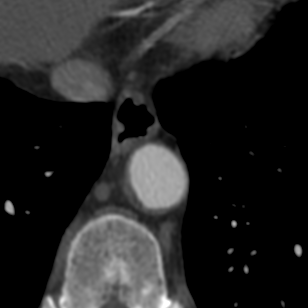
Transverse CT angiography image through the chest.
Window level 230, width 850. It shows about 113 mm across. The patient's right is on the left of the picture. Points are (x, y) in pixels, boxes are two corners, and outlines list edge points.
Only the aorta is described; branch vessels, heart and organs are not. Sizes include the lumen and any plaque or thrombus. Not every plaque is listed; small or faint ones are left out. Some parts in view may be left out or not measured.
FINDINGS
Descending aorta (128, 145)-(185, 209): single lumen, without aneurysm or stenosis, 24 x 21 mm.
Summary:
No aneurysm, dissection or stenosis here.